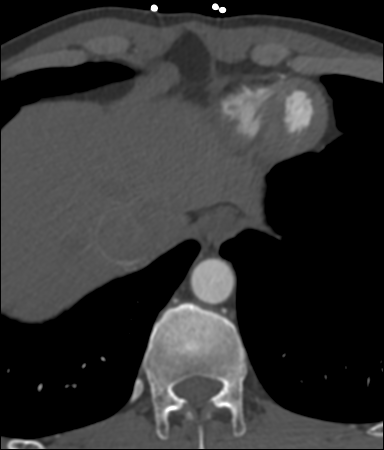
Axial CT angiography image of the aorta.
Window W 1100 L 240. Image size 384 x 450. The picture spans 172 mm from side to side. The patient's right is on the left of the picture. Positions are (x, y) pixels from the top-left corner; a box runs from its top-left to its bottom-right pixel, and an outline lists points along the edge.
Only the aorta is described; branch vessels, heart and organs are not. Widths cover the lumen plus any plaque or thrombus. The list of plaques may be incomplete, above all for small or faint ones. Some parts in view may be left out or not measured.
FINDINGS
Aorta outline (209, 258) (224, 261) (233, 275) (231, 292) (217, 303) (204, 302) (192, 290) (191, 277) (194, 268): single lumen, without aneurysm or stenosis, measuring 20 by 19 mm.
Summary:
No aneurysm, dissection or stenosis here.